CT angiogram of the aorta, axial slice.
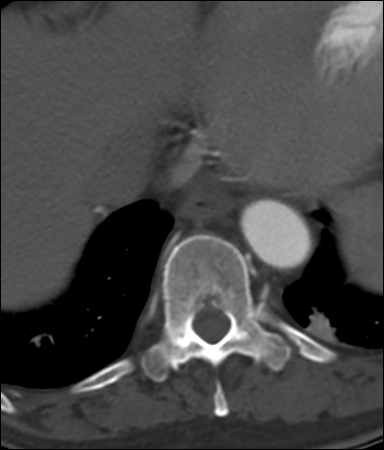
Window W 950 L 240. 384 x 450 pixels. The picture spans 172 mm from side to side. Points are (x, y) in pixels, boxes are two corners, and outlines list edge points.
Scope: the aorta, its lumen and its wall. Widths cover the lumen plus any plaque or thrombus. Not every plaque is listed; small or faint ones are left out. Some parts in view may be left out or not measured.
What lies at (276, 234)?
Lumen of the aorta.
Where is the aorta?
(245, 201)-(308, 264).
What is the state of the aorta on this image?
Not aneurysmal, dissected or narrowed.
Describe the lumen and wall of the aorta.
Lumen: about 410 HU.
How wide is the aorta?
Short axis about 24 mm (oblique cut).